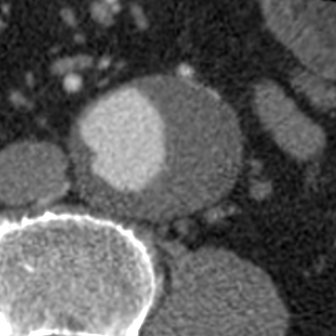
Axial CT angiogram image of the abdomen.
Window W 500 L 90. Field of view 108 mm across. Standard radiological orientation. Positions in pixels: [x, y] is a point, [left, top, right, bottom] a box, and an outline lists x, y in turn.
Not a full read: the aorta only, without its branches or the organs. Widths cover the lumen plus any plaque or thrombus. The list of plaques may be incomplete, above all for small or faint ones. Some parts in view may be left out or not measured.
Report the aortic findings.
[{"segment": "abdominal aorta", "location": "[70, 71, 237, 212]", "finding": "aneurysmal", "size": "about 46 mm wide, cut at a slant", "patent lumen": "[126, 139], on the right side, about 200 HU", "non-calcified wall material": "[200, 146], nearly circumferential, about 30 HU"}]